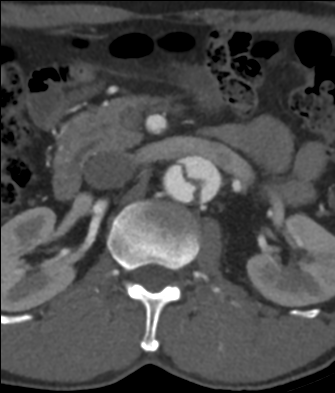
Transverse CT angiography image through the aorta.
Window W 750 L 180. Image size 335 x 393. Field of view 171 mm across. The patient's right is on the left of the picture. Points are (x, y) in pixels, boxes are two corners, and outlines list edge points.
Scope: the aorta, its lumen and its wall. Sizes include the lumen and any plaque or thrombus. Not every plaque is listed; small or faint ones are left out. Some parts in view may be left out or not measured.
Findings:
Aorta outline (194, 156) (202, 157) (215, 168) (219, 176) (219, 184) (215, 193) (206, 201) (196, 199) (180, 201) (165, 188) (164, 178) (166, 173) (182, 159): dissection, with two lumens, measuring 28 by 23 mm. True lumen: (175, 183), along the right wall. False lumen: (198, 167), along the left anterior wall, about 340 HU.
Summary:
Dissection of the aorta.